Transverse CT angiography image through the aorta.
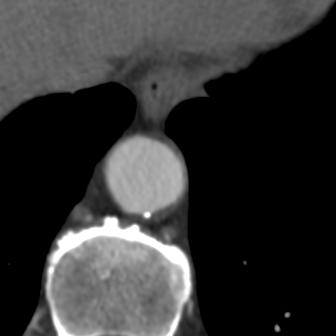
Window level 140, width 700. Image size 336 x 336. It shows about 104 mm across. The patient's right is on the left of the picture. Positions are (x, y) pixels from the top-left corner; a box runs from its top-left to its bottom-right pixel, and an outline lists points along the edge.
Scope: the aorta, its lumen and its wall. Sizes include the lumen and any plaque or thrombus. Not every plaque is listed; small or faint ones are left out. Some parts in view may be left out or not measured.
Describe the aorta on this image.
Aorta: outline (129, 139) (160, 143) (180, 161) (184, 194) (170, 214) (140, 218) (124, 207) (109, 187) (109, 159)
- finding: no aneurysm, dissection or stenosis
- size: 26 x 23 mm
- patent lumen: near 250 HU
- non-calcified wall material: (165, 211), on the left posterior side, near 10 HU
- wall calcification: (147, 214), along the posterior wall